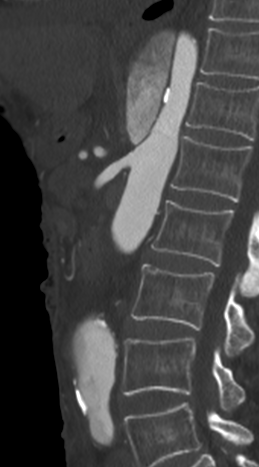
Sagittal CT angiogram reformat of the abdominal aorta.
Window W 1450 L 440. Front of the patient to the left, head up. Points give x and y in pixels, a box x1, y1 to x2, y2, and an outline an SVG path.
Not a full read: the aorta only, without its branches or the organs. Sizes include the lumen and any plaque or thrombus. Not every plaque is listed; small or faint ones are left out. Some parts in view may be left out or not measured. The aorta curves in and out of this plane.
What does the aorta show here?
Aorta x1=126 y1=32 x2=197 y2=154: dissected, with a true and a false lumen. True lumen: outline M181 32L195 39L197 63L192 77L188 105L186 110L182 111L184 116L178 133L180 137L177 151L175 153H133L135 145L142 142L155 126L163 101L169 99L172 89L170 69L175 51V39Z. False lumen: outline M161 32H172L174 35L162 101L156 114V121L147 132V136L139 143H132L126 131L128 76L151 38Z, near 430 HU. Non-calcified plaque or thrombus: (x=140, y=49), near 90 HU. Wall calcification: (x=166, y=98).
Abdominal aorta x1=111 y1=154 x2=175 y2=252: not aneurysmal, dissected or narrowed.
Abdominal aorta x1=62 y1=316 x2=119 y2=411: no dissection or stenosis seen. Patent lumen: outline M87 320H92L94 324L109 332L116 345L113 371L115 377L109 392L107 411H91L85 396L78 388L79 373L75 340L78 328Z, near 620 HU. Non-calcified plaque or thrombus: (x=70, y=349). Wall calcification: (x=78, y=395); (x=102, y=323).